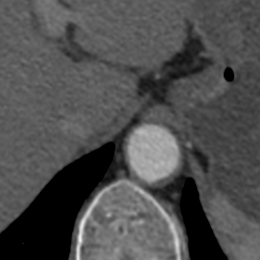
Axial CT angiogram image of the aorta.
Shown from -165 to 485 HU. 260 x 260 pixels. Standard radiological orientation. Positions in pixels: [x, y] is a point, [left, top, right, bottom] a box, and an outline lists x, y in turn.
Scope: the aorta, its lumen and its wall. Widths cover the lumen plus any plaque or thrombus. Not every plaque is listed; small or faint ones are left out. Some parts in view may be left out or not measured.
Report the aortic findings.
Aorta outline [141, 125, 161, 125, 175, 137, 179, 148, 179, 163, 167, 177, 144, 181, 130, 167, 127, 140]: single lumen, without aneurysm or stenosis. Contrast-filled lumen: about 260 HU.